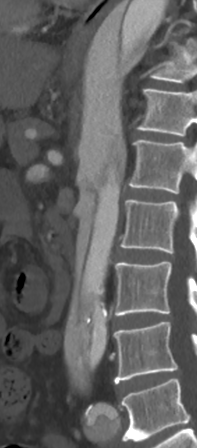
Sagittal CT angiography reformat of the abdominal aorta.
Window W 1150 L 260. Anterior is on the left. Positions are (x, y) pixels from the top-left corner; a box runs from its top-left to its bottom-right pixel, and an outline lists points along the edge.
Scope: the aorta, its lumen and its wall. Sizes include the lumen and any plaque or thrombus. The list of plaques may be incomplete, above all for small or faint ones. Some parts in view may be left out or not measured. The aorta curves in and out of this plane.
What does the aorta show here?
Aorta from the descending thoracic part to the abdominal part outline (123, 0) (167, 4) (121, 83) (124, 189) (103, 282) (107, 338) (81, 389) (66, 362) (64, 341) (76, 281) (79, 218) (73, 209) (80, 198) (76, 150) (83, 127) (84, 65) (98, 28): dissection. True lumen: outline (119, 158) (125, 159) (125, 165) (117, 228) (106, 275) (99, 284) (106, 345) (93, 367) (82, 357) (82, 346) (87, 344) (83, 326) (90, 321) (84, 313) (84, 271) (101, 184) (112, 179); outline (128, 0) (167, 0) (164, 18) (145, 43) (146, 49) (139, 59) (132, 58) (135, 52) (134, 47) (127, 43) (130, 38) (129, 28) (123, 16) (130, 8). False lumen: (103, 78), near 330 HU. Wall calcification: (105, 313).